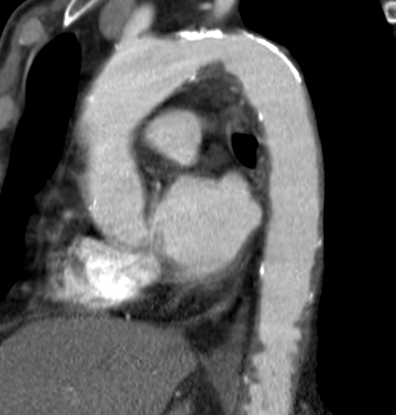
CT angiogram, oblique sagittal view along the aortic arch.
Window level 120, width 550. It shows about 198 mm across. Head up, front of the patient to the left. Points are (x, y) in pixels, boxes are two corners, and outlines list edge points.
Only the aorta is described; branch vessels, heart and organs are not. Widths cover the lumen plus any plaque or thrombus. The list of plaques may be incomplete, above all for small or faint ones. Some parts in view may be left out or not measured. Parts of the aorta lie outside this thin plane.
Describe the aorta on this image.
Aorta from the ascending part to the diaphragm (82, 25)-(321, 414): not aneurysmal, dissected or narrowed, up to about 33 mm wide on this picture. Non-calcified plaque or thrombus: (257, 348); (302, 344); (316, 268). Wall calcification: (92, 98); (217, 34); (261, 117); (262, 270); (273, 48).